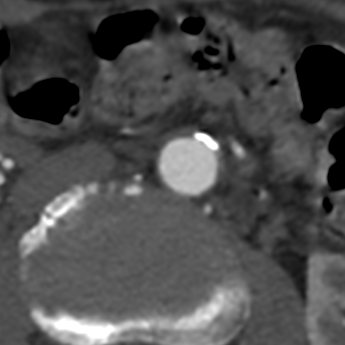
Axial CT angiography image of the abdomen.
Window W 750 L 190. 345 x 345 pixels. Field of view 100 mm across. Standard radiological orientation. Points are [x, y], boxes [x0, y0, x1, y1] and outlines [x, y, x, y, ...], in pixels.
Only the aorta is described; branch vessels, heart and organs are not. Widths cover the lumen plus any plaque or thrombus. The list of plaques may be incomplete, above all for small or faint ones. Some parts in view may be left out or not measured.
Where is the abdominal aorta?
[159, 131, 220, 195].
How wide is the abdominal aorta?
20 x 18 mm.
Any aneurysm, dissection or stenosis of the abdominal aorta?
No aneurysm, dissection or stenosis.
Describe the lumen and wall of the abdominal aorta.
Patent lumen: about 360 HU. Calcified plaque: [206, 139], on the left anterior side.